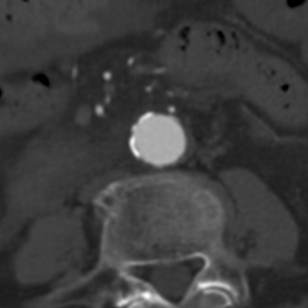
Axial CT angiogram image of the abdomen.
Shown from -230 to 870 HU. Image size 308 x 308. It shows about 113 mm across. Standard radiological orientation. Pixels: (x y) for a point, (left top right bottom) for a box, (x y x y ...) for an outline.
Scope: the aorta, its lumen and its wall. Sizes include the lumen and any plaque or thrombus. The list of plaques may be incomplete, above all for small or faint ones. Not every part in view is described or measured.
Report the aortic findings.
Abdominal aorta (131 112 185 166): not aneurysmal, dissected or narrowed, diameter about 20 mm. Patent lumen: (162 140). Wall calcification: (132 141), along the right wall.